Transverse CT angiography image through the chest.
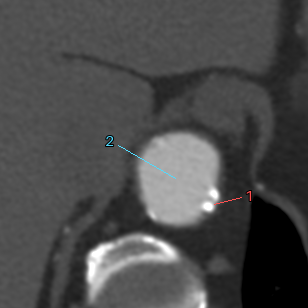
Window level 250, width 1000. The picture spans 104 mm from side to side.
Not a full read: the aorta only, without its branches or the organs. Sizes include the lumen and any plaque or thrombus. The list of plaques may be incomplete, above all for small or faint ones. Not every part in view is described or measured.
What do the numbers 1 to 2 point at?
1. Wall calcification in the descending thoracic aorta.
2. Contrast-filled lumen of the descending thoracic aorta.
No aneurysm, dissection or stenosis here. Atherosclerosis, with calcified plaque.